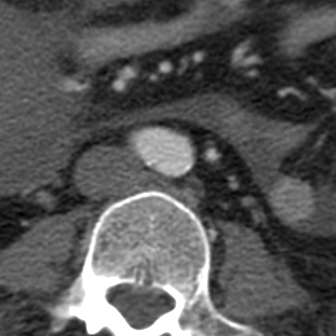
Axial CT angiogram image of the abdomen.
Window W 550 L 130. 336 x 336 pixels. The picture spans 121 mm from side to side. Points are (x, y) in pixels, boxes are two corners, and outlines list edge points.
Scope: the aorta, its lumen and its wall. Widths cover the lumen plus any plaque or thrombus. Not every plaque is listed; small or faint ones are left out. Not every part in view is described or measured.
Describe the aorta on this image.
Abdominal aorta (137, 128)-(190, 175): single lumen, without aneurysm or stenosis, about 15 mm wide, cut at a slant.